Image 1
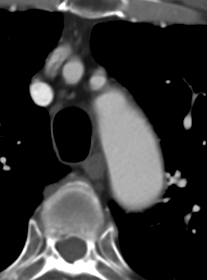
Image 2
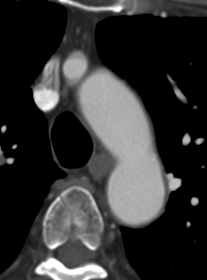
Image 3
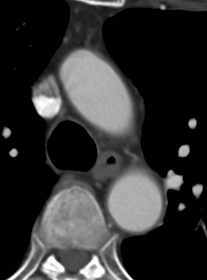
Consecutive axial CT angiography images running from head to feet.
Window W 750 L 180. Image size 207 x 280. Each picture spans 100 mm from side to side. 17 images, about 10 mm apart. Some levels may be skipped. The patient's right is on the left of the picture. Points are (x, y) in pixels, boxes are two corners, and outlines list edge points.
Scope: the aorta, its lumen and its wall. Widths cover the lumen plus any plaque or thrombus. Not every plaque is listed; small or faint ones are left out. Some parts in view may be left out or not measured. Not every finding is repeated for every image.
Image 2. Aortic arch outline (95, 74) (106, 74) (113, 78) (134, 99) (147, 125) (149, 150) (155, 156) (158, 165) (163, 194) (156, 212) (145, 220) (125, 221) (110, 204) (109, 182) (120, 160) (96, 132) (81, 102) (81, 88): single lumen, without aneurysm or stenosis, cut lengthwise, about 26 mm wide.
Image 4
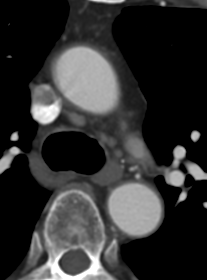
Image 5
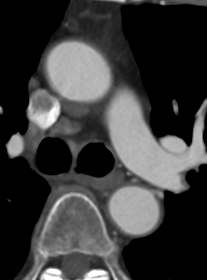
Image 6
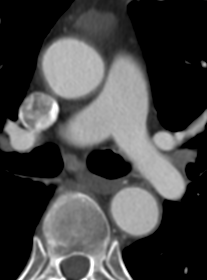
Image 6. Ascending aorta outline (58, 41) (81, 42) (100, 58) (102, 63) (100, 80) (84, 94) (66, 97) (57, 93) (49, 84) (44, 70) (44, 55): not aneurysmal, dissected or narrowed, 29 x 27 mm. Descending thoracic aorta outline (128, 188) (138, 188) (154, 199) (156, 220) (147, 231) (124, 230) (113, 216) (114, 198): no aneurysm, dissection or stenosis, 23 x 21 mm.
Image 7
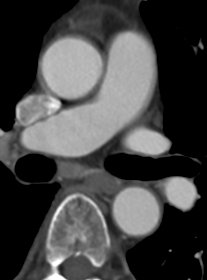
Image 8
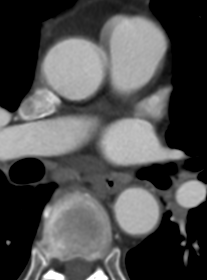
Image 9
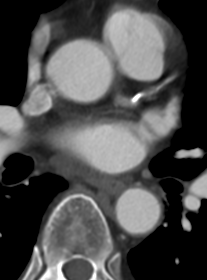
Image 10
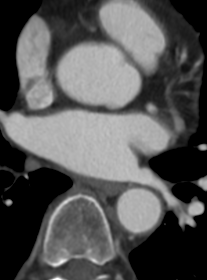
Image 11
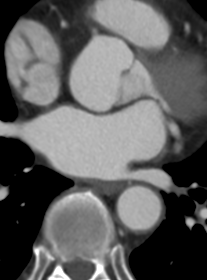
Image 10. Proximal ascending aorta outline (80, 47) (115, 48) (122, 55) (122, 61) (137, 72) (136, 92) (123, 104) (106, 101) (92, 102) (74, 95) (60, 81) (59, 66) (71, 51): not aneurysmal, dissected or narrowed, about 27 mm wide, cut at a slant. Descending thoracic aorta outline (133, 189) (149, 192) (158, 201) (159, 206) (156, 220) (148, 228) (140, 231) (128, 228) (119, 216) (119, 201): single lumen, without aneurysm or stenosis, measuring 20 by 20 mm.
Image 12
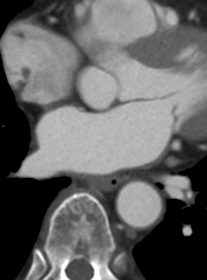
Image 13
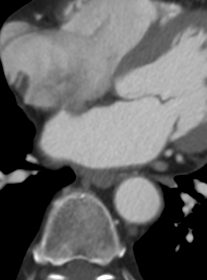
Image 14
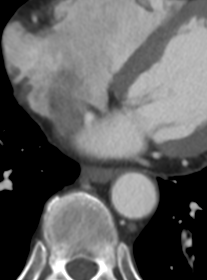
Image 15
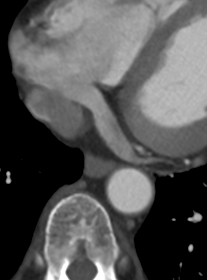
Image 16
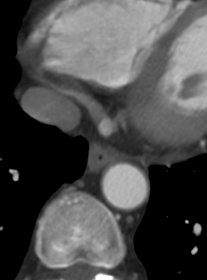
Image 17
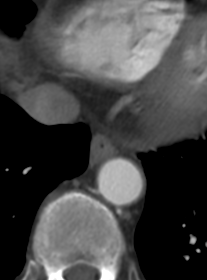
Image 14. Aorta outline (126, 174) (142, 175) (154, 191) (154, 203) (141, 216) (127, 216) (120, 212) (113, 202) (114, 185): no aneurysm, dissection or stenosis, about 21 mm across.
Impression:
No aneurysm, dissection or stenosis on these images. Atherosclerosis, with non-calcified plaque or thrombus.